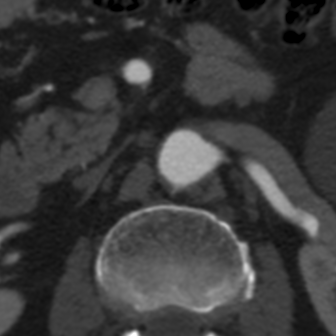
Axial CT angiography image of the abdomen.
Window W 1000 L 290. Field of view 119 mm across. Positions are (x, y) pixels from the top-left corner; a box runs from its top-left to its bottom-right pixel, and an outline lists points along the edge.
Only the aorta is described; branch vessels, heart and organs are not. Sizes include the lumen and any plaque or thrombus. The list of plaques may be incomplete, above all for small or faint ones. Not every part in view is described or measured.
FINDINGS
Abdominal aorta (160, 130)-(219, 186): normal, diameter about 20 mm. Contrast-filled lumen: near 450 HU.
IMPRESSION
Normal aorta here.